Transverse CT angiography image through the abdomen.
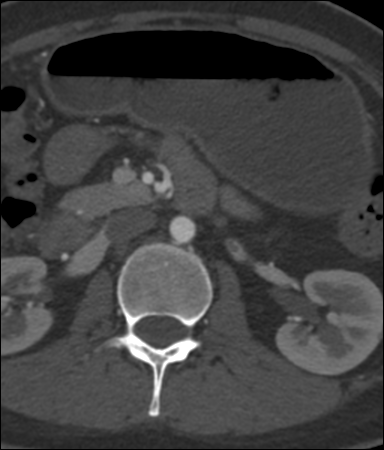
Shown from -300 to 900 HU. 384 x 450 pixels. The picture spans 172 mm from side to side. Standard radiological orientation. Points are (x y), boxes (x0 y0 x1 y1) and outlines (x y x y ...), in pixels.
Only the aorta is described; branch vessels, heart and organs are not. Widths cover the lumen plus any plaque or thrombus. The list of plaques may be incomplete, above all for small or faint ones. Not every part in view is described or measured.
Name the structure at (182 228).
Patent lumen of the abdominal aorta.
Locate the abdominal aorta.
(171 216 194 240).
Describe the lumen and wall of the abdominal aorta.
Patent lumen: about 460 HU.
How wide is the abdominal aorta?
12 x 11 mm.
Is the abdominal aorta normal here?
Normal.